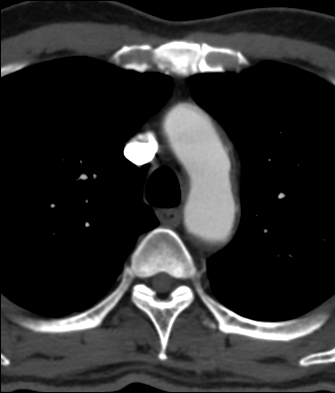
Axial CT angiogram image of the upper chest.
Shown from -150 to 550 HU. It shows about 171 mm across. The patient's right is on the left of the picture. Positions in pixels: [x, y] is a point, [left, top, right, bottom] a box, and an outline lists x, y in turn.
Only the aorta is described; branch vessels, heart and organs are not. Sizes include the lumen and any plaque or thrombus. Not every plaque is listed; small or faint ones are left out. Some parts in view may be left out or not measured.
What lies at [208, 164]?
Contrast-filled lumen of the aortic arch.
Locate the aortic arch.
Outline [178, 101, 189, 101, 208, 111, 228, 137, 236, 153, 237, 228, 231, 239, 219, 248, 198, 247, 183, 233, 183, 219, 193, 180, 186, 165, 173, 148, 165, 130, 166, 117].
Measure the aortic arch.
Cut lengthwise, about 27 mm wide.
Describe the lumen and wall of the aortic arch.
Contrast-filled lumen: [208, 164]. Non-calcified plaque or thrombus: outline [234, 212, 237, 213, 236, 231, 231, 239, 219, 248, 198, 247, 183, 233, 183, 227, 186, 226, 199, 236, 211, 240, 221, 240, 231, 229]; outline [198, 106, 213, 116, 236, 153, 236, 204, 233, 202, 229, 183, 228, 172, 231, 166, 228, 156, 210, 121, 198, 110].
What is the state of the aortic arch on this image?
No aneurysm, dissection or stenosis.